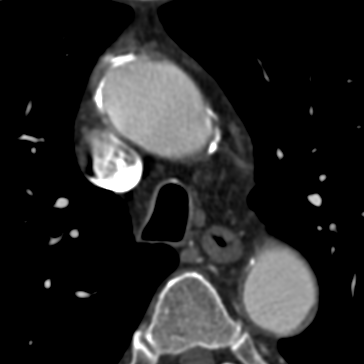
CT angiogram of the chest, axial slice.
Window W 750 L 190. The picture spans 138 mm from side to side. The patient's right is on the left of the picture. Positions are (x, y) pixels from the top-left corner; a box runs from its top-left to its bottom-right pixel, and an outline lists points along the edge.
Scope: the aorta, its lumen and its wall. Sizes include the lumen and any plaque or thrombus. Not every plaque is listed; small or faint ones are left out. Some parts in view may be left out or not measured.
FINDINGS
Ascending aorta (92, 54)-(219, 154): not aneurysmal, dissected or narrowed, about 32 mm wide, cut at a slant. Calcified plaque: (98, 99), along the right wall; (117, 59), on the right anterior side; (212, 147), on the left side.
Descending thoracic aorta (244, 250)-(312, 332): not aneurysmal, dissected or narrowed, about 29 mm across. Lumen: near 280 HU. Calcified plaque: (252, 262), along the right anterior wall.
Summary:
No aneurysm, dissection or stenosis here. Atherosclerosis, with calcified plaque.